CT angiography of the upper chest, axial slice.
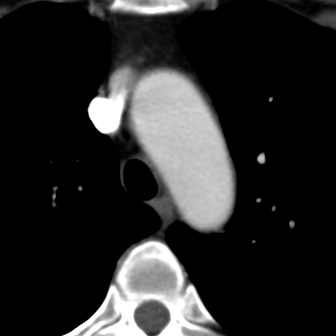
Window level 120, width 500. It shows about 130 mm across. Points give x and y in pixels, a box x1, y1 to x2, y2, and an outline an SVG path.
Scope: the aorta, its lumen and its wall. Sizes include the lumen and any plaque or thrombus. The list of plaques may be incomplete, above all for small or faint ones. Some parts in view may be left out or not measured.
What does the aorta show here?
Aortic arch: x1=132 y1=73 x2=232 y2=228
- finding: no aneurysm, dissection or stenosis
- size: seen along its length, about 28 mm in width
- lumen: about 250 HU